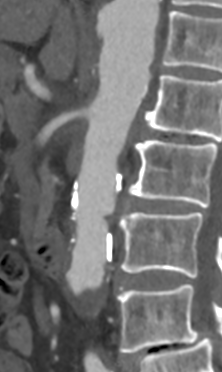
CT angiogram of the abdomen, sagittal view.
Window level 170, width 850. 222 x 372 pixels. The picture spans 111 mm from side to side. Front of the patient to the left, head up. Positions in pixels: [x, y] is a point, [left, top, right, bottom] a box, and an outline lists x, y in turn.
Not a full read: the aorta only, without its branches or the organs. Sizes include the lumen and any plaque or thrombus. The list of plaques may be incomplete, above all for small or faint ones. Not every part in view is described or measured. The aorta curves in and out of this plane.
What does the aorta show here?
[{"segment": "aorta from the descending thoracic part to the abdominal part", "location": "outline [98, 0, 164, 1, 154, 31, 148, 90, 116, 161, 84, 157, 90, 126, 86, 113, 100, 90, 100, 75, 92, 73, 98, 67, 92, 66, 99, 63, 101, 50, 93, 44, 104, 39, 89, 33, 98, 21, 92, 8]", "finding": "no dissection or stenosis seen; the true width is hard to judge on this cut", "size": "cut off-center by this plane", "non-calcified wall material": "[94, 33]; outline [98, 0, 112, 0, 97, 12, 94, 8, 100, 3]; [99, 43]"},
{"segment": "abdominal aorta", "location": "outline [83, 158, 117, 162, 116, 169, 122, 174, 113, 213, 107, 218, 114, 237, 107, 299, 92, 317, 82, 317, 72, 298, 64, 297, 61, 290, 71, 231, 67, 219]", "finding": "narrowed lumen (stenosis)", "size": "up to about 22 mm wide on this picture", "patent lumen": "[94, 205]", "non-calcified wall material": "[68, 264]; [71, 225]; [88, 302]", "calcified plaque": "[74, 202]; [109, 245]; [119, 177]"}]